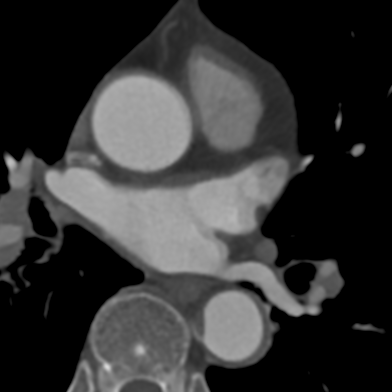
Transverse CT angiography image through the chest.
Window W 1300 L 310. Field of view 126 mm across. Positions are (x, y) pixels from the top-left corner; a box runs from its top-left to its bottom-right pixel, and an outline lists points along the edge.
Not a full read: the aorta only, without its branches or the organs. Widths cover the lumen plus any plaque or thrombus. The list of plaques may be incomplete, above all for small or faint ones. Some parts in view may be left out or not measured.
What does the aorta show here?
Proximal ascending aorta: (94, 76)-(189, 169)
- finding: not aneurysmal, dissected or narrowed
- size: measuring 32 by 29 mm
Descending aorta: (198, 293)-(260, 359)
- finding: single lumen, without aneurysm or stenosis
- size: about 21 mm across
- contrast-filled lumen: about 440 HU
- non-calcified plaque or thrombus: (202, 324), on the right side